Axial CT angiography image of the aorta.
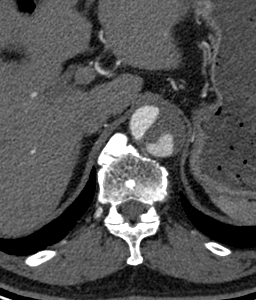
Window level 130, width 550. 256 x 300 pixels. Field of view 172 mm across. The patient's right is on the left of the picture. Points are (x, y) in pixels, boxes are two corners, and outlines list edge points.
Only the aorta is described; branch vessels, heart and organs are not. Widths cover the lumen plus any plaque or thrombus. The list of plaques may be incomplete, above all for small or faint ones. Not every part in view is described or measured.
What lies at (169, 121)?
Non-calcified wall material in the aorta.
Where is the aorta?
(130, 105)-(185, 156).
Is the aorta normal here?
Dissection, with two lumens.
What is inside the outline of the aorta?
True lumen: outline (145, 105) (157, 107) (158, 114) (150, 126) (140, 134) (141, 137) (136, 139) (130, 128) (131, 117) (137, 109), along the right anterior wall. False lumen: outline (167, 134) (171, 136) (171, 153) (158, 155) (157, 153) (153, 154) (148, 151) (147, 147) (149, 144) (158, 145) (160, 137), on the posterior side, near 220 HU. Non-calcified wall material: outline (159, 106) (168, 106) (175, 110) (185, 127) (185, 139) (178, 150) (173, 154) (172, 136) (168, 133) (160, 136) (157, 144) (149, 143) (146, 147) (146, 153) (139, 148) (135, 141) (139, 140) (155, 121) (159, 114), along the left wall, near 40 HU.
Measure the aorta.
About 37 mm across.